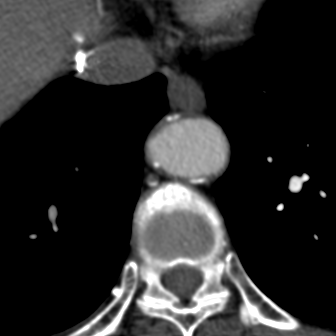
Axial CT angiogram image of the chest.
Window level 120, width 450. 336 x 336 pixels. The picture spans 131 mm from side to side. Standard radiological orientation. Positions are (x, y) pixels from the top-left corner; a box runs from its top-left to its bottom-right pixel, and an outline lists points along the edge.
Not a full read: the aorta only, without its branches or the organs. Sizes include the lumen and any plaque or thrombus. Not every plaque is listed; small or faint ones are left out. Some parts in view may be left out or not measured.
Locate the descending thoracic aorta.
Outline (168, 116) (209, 121) (220, 130) (225, 142) (225, 158) (201, 182) (192, 182) (185, 175) (173, 174) (152, 163) (150, 142) (164, 130) (164, 120).
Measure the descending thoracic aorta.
About 24 mm wide, cut at a slant.
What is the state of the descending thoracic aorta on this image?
Not aneurysmal, dissected or narrowed.
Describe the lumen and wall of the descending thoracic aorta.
Contrast-filled lumen: near 180 HU.